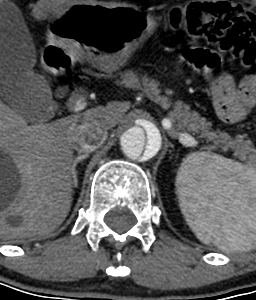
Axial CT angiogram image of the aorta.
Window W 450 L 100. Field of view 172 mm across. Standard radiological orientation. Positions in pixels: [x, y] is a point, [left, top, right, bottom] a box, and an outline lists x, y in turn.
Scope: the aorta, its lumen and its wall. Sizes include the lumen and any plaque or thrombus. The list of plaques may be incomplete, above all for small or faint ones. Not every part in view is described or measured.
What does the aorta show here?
Aorta [121, 120, 160, 160]: dissected, with a true and a false lumen, about 27 mm across. True lumen: outline [133, 127, 141, 128, 144, 137, 142, 149, 136, 158, 130, 157, 124, 151, 121, 144, 121, 137], along the right wall, about 220 HU. False lumen: outline [142, 120, 150, 122, 158, 130, 160, 137, 160, 144, 156, 152, 151, 157, 144, 160, 140, 160, 140, 158, 144, 155, 145, 147, 149, 144, 147, 140, 149, 139, 147, 138], along the left wall, about 250 HU. Non-calcified plaque or thrombus: [129, 126], on the right anterior side, about 60 HU.